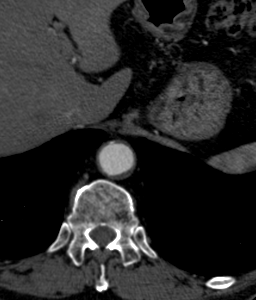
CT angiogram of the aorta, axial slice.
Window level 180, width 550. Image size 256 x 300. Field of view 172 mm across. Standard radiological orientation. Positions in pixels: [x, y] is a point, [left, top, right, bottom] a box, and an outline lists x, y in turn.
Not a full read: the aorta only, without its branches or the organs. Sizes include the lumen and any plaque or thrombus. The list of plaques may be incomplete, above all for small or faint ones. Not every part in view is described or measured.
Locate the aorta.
[98, 141, 134, 177].
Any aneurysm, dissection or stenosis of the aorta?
Not aneurysmal, dissected or narrowed.
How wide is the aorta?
Diameter about 25 mm.
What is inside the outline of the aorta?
Patent lumen: outline [114, 143, 123, 144, 129, 148, 132, 153, 133, 163, 125, 171, 108, 174, 101, 166, 99, 156, 103, 148], near 260 HU.